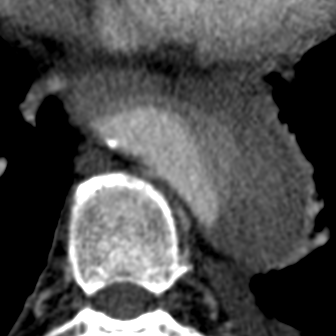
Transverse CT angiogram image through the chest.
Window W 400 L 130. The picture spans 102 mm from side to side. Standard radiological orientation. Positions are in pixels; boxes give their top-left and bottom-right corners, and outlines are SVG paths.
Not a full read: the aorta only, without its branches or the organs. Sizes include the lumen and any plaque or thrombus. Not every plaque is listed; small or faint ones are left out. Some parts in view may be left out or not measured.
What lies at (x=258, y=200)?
False lumen of the descending thoracic aorta.
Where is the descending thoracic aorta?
Outline M98 72L145 74L191 87L240 105L265 125L294 166L305 194V225L296 245L282 259L271 263L246 261L224 248L191 203L165 177L129 150L111 148L100 132L80 117L75 95L80 85Z.
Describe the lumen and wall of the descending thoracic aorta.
True lumen: (x=160, y=142). False lumen: (x=258, y=200), near 60 HU. Calcified plaque: (x=112, y=143).
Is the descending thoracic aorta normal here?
Dissected, with a true and a false lumen.
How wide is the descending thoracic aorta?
Seen along its length, about 32 mm in width.